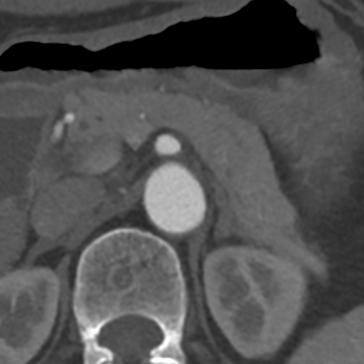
CT angiogram of the aorta, axial slice.
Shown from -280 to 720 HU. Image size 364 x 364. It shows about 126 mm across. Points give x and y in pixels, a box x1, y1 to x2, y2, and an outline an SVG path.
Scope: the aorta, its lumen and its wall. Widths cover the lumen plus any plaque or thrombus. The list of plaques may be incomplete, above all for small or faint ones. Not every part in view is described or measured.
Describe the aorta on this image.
Aorta: x1=146 y1=165 x2=202 y2=232
- finding: no aneurysm, dissection or stenosis
- size: short axis about 20 mm (oblique cut)
- lumen: about 430 HU